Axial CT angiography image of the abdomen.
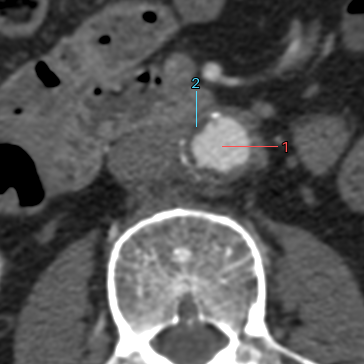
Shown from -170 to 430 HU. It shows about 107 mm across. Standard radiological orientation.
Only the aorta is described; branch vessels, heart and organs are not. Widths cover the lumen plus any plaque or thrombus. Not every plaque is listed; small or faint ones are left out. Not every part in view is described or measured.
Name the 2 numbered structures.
1. Contrast-filled lumen of the abdominal aorta.
2. Non-calcified plaque or thrombus in the abdominal aorta.
Wall thickening (plaque or thrombus) of the abdominal aorta.